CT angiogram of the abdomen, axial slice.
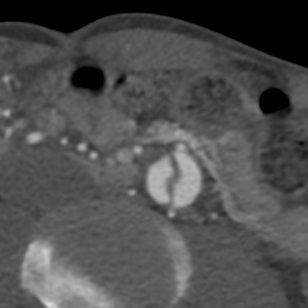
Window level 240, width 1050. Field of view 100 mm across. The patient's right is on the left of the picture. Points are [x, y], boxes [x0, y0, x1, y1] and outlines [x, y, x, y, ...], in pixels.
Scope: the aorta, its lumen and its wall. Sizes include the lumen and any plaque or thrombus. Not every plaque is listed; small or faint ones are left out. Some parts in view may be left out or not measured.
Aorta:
Abdominal aorta [147, 151, 201, 209]: dissected, with a true and a false lumen, diameter about 18 mm. True lumen: [159, 176], along the right wall. False lumen: outline [175, 151, 185, 151, 195, 161, 201, 187, 187, 205, 173, 208, 172, 192, 180, 176], on the left side, near 430 HU.
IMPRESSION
Dissection of the abdominal aorta.